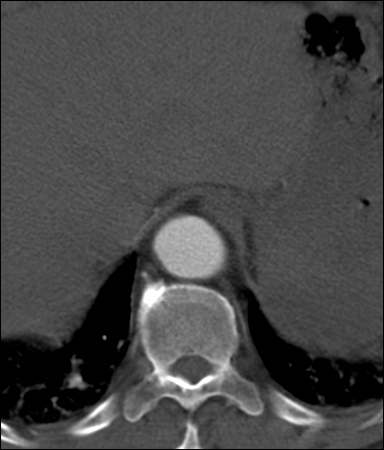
CT angiography of the chest, axial slice.
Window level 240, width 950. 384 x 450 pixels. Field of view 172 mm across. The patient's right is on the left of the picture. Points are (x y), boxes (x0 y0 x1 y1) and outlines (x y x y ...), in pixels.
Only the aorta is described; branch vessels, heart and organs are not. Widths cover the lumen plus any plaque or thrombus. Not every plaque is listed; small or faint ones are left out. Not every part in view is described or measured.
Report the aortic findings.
Descending thoracic aorta (155 216 222 276): no aneurysm, dissection or stenosis, diameter about 29 mm. Patent lumen: about 400 HU.